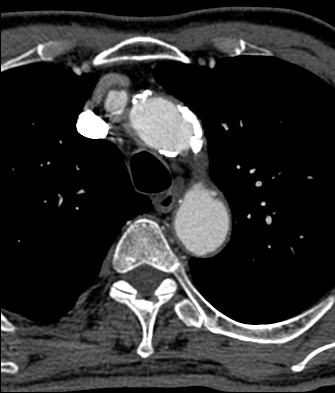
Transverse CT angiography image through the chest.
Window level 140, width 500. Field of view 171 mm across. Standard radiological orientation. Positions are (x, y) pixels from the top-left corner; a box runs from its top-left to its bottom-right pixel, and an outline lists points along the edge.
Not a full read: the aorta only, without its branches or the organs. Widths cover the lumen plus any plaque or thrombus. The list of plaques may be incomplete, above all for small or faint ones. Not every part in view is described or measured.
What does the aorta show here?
Ascending aorta: (106, 92)-(203, 158)
- finding: not aneurysmal, dissected or narrowed
- size: cut lengthwise, about 26 mm wide
- patent lumen: outline (149, 97) (160, 97) (173, 103) (177, 107) (174, 112) (192, 125) (193, 134) (188, 137) (189, 144) (185, 150) (154, 148) (150, 142) (145, 143) (145, 136) (140, 137) (131, 126) (130, 113) (134, 114) (136, 108) (142, 111) (145, 99)
- non-calcified wall material: (185, 153), near 90 HU
- calcified plaque: (144, 95); (169, 154); (197, 128)
Descending thoracic aorta: (176, 185)-(227, 254)
- finding: no aneurysm, dissection or stenosis
- size: about 26 mm wide, cut at a slant